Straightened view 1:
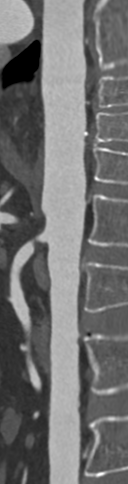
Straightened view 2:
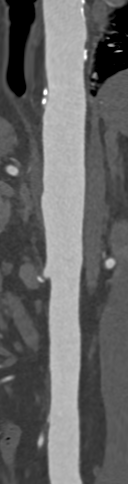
CT angiography: the aorta straightened along its center line, two perpendicular views.
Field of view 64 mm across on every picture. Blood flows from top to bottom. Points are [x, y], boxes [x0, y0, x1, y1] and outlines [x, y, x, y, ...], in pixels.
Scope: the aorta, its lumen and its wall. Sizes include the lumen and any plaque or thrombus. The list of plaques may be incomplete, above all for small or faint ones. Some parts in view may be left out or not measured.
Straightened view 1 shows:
Aorta from the descending thoracic part to the abdominal part [41, 0, 89, 483]: single lumen, without aneurysm or stenosis, greatest width here about 21 mm. Calcified plaque: [85, 133].
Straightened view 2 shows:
Aorta from the descending thoracic part to the abdominal part [41, 0, 88, 483]: not aneurysmal, dissected or narrowed, greatest width here about 20 mm. Calcified plaque: [81, 10]; [82, 0]; [85, 56].
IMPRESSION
No aneurysm, dissection or stenosis here. Atherosclerosis, with calcified plaque.